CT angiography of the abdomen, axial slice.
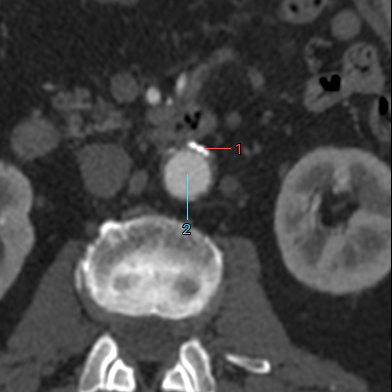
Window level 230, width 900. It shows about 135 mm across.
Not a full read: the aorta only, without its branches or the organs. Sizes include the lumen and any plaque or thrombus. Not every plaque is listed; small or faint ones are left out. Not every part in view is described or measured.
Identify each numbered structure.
1. Calcified plaque in the abdominal aorta.
2. Lumen of the abdominal aorta.
No aneurysm, dissection or stenosis here. Atherosclerosis, with calcified and non-calcified wall material.